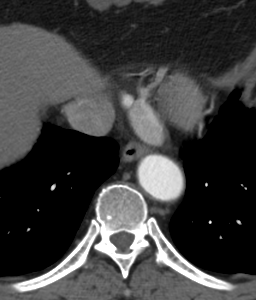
CT angiography of the chest, axial slice.
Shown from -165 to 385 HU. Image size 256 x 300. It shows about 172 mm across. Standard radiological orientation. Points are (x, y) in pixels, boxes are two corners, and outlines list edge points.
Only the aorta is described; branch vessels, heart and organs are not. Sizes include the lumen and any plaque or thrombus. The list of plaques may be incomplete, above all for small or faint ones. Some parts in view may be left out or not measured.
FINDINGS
Descending aorta outline (149, 155) (165, 157) (178, 168) (182, 177) (182, 187) (175, 197) (169, 199) (156, 198) (141, 185) (138, 169) (142, 160): single lumen, without aneurysm or stenosis, short axis about 26 mm (oblique cut). Patent lumen: near 310 HU.
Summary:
No aneurysm, dissection or stenosis here.